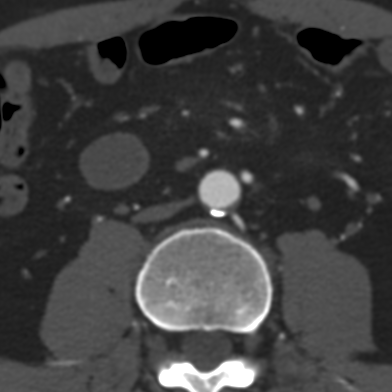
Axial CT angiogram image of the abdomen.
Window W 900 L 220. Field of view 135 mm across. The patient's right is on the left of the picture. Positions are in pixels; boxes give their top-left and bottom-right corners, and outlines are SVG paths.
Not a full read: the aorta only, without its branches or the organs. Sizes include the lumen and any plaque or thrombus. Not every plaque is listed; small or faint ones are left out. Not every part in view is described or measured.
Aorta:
Abdominal aorta x1=199 y1=169 x2=243 y2=215: no aneurysm, dissection or stenosis, about 16 mm across. Patent lumen: (x=219, y=189), about 410 HU. Non-calcified wall material: (x=232, y=209), on the left posterior side. Wall calcification: (x=215, y=213), on the posterior side.
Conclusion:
No aneurysm, dissection or stenosis here. Atherosclerosis, with calcified plaque and non-calcified plaque or thrombus.